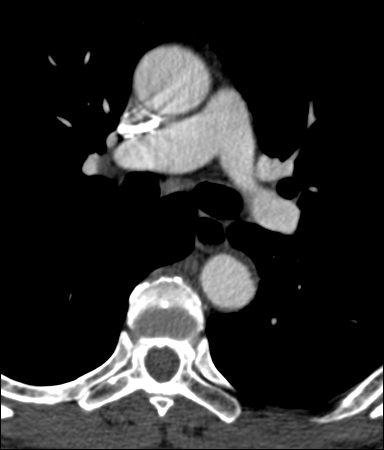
Axial CT angiography image of the chest.
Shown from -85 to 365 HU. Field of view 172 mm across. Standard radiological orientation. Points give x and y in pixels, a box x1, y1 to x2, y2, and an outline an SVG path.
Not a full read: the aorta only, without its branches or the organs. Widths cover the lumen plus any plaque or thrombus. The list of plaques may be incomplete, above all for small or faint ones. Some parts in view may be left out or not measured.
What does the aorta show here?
Ascending aorta outline M169 47L189 51L203 63L207 72V92L193 108L176 114L171 119H165L150 113L138 98L137 69L148 53L158 48Z: no aneurysm, dissection or stenosis, diameter about 32 mm. Contrast-filled lumen: near 230 HU.
Descending aorta outline M222 251L242 252L257 267V291L245 305L237 308H222L215 305L201 287L204 264L214 254Z: single lumen, without aneurysm or stenosis, diameter about 26 mm. Contrast-filled lumen: outline M218 255L232 257L249 273L254 291L241 306L216 305L203 289V268Z, about 240 HU. Non-calcified plaque or thrombus: (x=246, y=261), on the left anterior side.